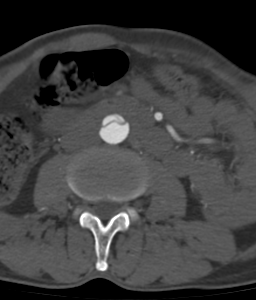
CT angiogram of the abdomen, axial slice.
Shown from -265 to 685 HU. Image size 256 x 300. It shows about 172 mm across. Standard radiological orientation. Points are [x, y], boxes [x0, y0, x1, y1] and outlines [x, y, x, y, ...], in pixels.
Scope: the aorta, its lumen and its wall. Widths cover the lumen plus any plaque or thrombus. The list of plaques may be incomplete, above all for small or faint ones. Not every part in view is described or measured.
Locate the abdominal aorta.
[100, 115, 128, 143].
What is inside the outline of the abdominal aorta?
True lumen: outline [110, 115, 118, 115, 123, 119, 121, 121, 103, 124, 103, 120], on the anterior side. False lumen: [114, 133], about 490 HU.
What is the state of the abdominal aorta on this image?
Dissection, with two lumens.
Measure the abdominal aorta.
About 19 mm across.